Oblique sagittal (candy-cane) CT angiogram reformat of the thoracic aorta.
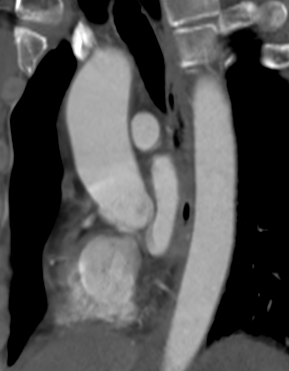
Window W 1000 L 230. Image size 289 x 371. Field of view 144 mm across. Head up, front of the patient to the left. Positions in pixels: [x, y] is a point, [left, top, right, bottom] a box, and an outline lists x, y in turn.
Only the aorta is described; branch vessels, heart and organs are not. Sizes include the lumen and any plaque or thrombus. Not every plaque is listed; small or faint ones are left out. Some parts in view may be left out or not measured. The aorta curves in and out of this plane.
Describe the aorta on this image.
Ascending aorta [66, 48, 136, 171]: no aneurysm, dissection or stenosis, up to about 30 mm wide on this picture.
Aorta from the descending thoracic part to the diaphragm outline [204, 77, 208, 81, 209, 79, 215, 81, 220, 88, 230, 117, 230, 131, 233, 140, 232, 242, 217, 299, 198, 348, 182, 370, 163, 370, 171, 323, 194, 229, 196, 182, 193, 102, 197, 83]: unremarkable, up to about 20 mm wide on this picture.